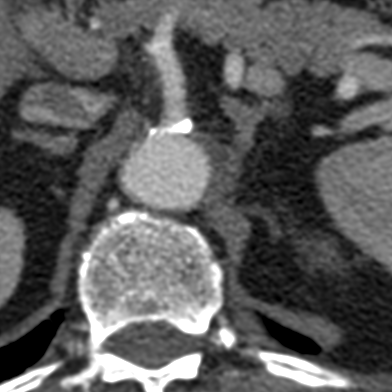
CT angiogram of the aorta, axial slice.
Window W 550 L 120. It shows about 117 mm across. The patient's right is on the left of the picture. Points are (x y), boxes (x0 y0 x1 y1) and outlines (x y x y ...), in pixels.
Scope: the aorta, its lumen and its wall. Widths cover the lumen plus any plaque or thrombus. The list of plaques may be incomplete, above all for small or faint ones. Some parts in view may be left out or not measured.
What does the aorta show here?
Aorta (124 123 206 206): no aneurysm, dissection or stenosis, diameter about 25 mm. Calcified plaque: (152 131), along the right anterior wall; (185 126), along the anterior wall.